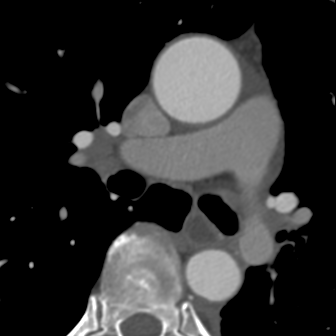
Transverse CT angiography image through the chest.
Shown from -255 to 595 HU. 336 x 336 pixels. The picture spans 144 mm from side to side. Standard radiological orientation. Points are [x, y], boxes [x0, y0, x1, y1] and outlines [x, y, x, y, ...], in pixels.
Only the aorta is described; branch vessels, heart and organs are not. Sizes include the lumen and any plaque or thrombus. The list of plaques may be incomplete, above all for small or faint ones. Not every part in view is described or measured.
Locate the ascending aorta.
[155, 38, 238, 120].
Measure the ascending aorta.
About 36 mm across.
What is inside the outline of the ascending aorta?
Patent lumen: about 340 HU.
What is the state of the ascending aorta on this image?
Borderline calibre; not dissected or narrowed.
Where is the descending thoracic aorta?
[187, 251, 238, 298].
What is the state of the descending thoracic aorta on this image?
No aneurysm, dissection or stenosis.
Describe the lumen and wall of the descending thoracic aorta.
Patent lumen: near 330 HU.
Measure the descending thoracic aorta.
About 22 mm across.